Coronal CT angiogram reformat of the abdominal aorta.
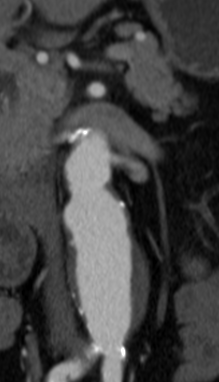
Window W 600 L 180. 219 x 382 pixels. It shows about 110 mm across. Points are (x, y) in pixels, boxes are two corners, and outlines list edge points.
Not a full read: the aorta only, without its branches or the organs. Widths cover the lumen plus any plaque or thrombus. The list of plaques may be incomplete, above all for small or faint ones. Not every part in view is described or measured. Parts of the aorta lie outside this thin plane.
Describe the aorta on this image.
Abdominal aorta: (65, 127)-(115, 190)
- finding: single lumen, without aneurysm or stenosis
- size: cut off-center by this plane
- calcified plaque: (85, 132)
Abdominal aorta: (61, 185)-(149, 356)
- finding: aneurysm
- size: greatest width here about 38 mm
- lumen: (101, 250), about 270 HU
- non-calcified wall material: outline (70, 245) (76, 249) (75, 276) (80, 308) (76, 306) (77, 297) (71, 292) (72, 285) (68, 276); (110, 189); outline (125, 210) (131, 213) (131, 232) (134, 234) (135, 244) (142, 251) (142, 262) (146, 267) (149, 286) (145, 295) (147, 297) (146, 310) (131, 332) (128, 331) (131, 322) (129, 293) (131, 290) (129, 281) (131, 278) (131, 242) (127, 234)
- calcified plaque: (96, 348); (123, 351)